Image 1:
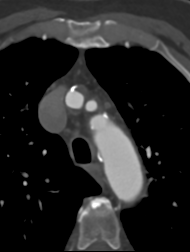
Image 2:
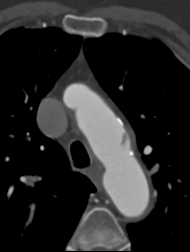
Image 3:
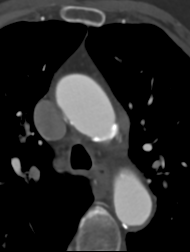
Axial CT angiography series of the aorta from top to bottom.
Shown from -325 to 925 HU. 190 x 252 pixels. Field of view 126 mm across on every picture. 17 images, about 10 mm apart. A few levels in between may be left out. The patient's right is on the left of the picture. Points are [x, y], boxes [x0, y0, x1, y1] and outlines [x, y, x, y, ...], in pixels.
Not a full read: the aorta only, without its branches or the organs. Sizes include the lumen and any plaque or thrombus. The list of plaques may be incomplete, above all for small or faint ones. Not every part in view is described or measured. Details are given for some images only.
Image 3. Ascending aorta outline [69, 74, 83, 74, 92, 78, 106, 93, 115, 113, 115, 121, 117, 124, 117, 137, 115, 139, 111, 139, 108, 142, 97, 143, 85, 134, 79, 132, 61, 117, 61, 109, 56, 103, 55, 88, 58, 81]: not aneurysmal, dissected or narrowed, short axis about 32 mm (oblique cut). Wall calcification: [114, 127], along the left posterior wall. Descending thoracic aorta outline [122, 169, 132, 171, 150, 196, 151, 210, 149, 216, 141, 225, 124, 227, 115, 213, 113, 184, 115, 176]: no aneurysm, dissection or stenosis, short axis about 25 mm (oblique cut). Wall calcification: [125, 226], on the posterior side.
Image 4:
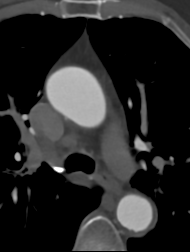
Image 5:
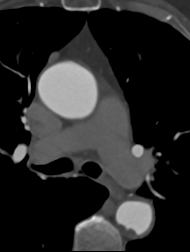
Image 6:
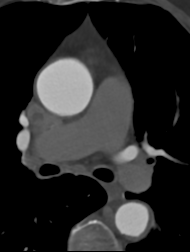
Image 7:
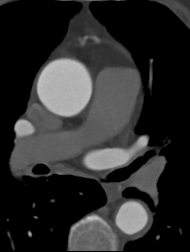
Image 5. Ascending aorta outline [64, 61, 73, 61, 86, 68, 93, 74, 97, 83, 98, 96, 96, 104, 93, 110, 82, 118, 63, 117, 51, 111, 39, 97, 38, 81, 41, 74, 52, 65]: slightly wide (borderline), with no dissection or stenosis, about 39 mm across. Descending thoracic aorta outline [126, 200, 147, 202, 151, 207, 150, 224, 148, 228, 139, 235, 130, 235, 124, 232, 116, 221, 117, 208]: single lumen, without aneurysm or stenosis, 25 x 24 mm. Non-calcified wall material: [131, 232], on the right posterior side.
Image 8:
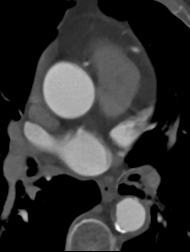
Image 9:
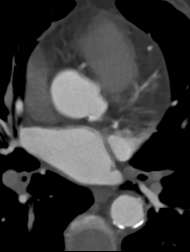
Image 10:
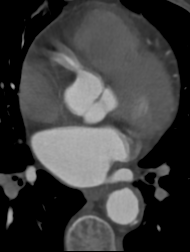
Image 8. Proximal ascending aorta outline [58, 62, 70, 62, 81, 67, 91, 78, 96, 89, 96, 94, 90, 108, 77, 117, 61, 117, 48, 107, 44, 99, 44, 77, 47, 71]: borderline calibre; not dissected or narrowed, diameter about 36 mm. Descending thoracic aorta outline [126, 197, 136, 197, 145, 205, 145, 218, 143, 224, 138, 229, 121, 233, 113, 224, 113, 208, 119, 201]: no aneurysm, dissection or stenosis, measuring 26 by 22 mm. Wall calcification: [118, 228], along the right posterior wall.
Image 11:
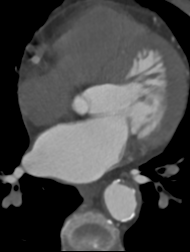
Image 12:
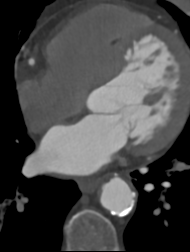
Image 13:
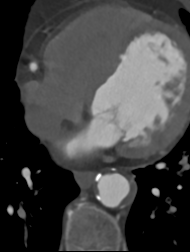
Image 12. Descending thoracic aorta outline [113, 174, 118, 174, 135, 193, 132, 208, 124, 215, 111, 213, 100, 202, 102, 181, 107, 176]: not aneurysmal, dissected or narrowed, about 22 mm wide, cut at a slant. Patent lumen: [116, 194]. Non-calcified wall material: [107, 179], on the right anterior side. Wall calcification: [123, 213], on the left posterior side.
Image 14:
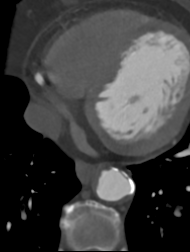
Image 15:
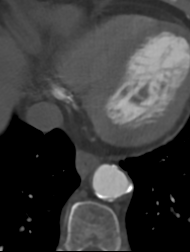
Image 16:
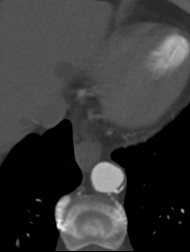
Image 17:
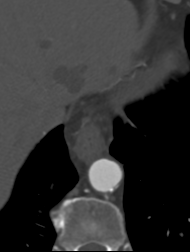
Image 14. Descending thoracic aorta outline [103, 166, 119, 168, 127, 174, 131, 181, 131, 193, 129, 195, 125, 195, 117, 200, 106, 200, 100, 198, 96, 194, 96, 178, 99, 169]: no aneurysm, dissection or stenosis, measuring 25 by 23 mm. Patent lumen: [112, 185]. Wall calcification: [131, 183], on the left side.
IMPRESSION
Borderline calibre of the ascending aorta, seen from images 5 to 8. No dissection or stenosis on these images. Atherosclerosis, with calcified plaque and non-calcified plaque or thrombus.